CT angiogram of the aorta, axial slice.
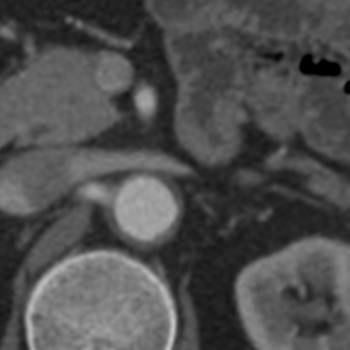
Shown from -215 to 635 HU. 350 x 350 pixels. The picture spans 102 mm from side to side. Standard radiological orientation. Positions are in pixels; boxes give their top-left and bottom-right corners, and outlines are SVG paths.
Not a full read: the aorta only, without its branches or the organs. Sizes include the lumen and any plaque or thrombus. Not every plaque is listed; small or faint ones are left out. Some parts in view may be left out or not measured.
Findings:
Aorta x1=110 y1=172 x2=180 y2=244: single lumen, without aneurysm or stenosis, about 21 mm across. Lumen: (x=144, y=207), near 310 HU.
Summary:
No aneurysm, dissection or stenosis here.